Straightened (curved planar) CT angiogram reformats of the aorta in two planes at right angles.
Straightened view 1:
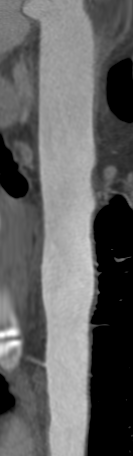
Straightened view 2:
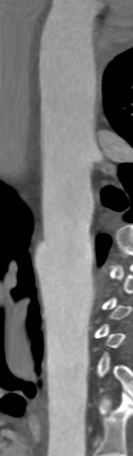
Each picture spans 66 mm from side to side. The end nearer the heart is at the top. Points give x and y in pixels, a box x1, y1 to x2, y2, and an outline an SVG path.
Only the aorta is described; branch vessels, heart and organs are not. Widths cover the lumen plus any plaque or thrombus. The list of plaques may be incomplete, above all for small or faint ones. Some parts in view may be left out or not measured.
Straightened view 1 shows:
Aorta from the ascending part to the descending thoracic part: outline M29 0H82L93 41L94 162L89 177L95 204L89 237L94 289L87 323L83 455H50L49 449L51 417L44 364L47 316L42 298L45 210L38 147L42 29L40 20L23 10Z
- finding: no aneurysm, dissection or stenosis
- size: up to about 27 mm wide on this picture
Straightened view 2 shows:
Aorta from the ascending part to the descending thoracic part: outline M53 0H79L83 16L92 29L96 88L92 124L94 141L101 152L89 174L94 202L88 230L92 239L94 297L87 330L85 455H48L46 323L35 254L44 238L40 49Z
- finding: not aneurysmal, dissected or narrowed
- size: up to about 28 mm wide on this picture
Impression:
No aneurysm, dissection or stenosis here.